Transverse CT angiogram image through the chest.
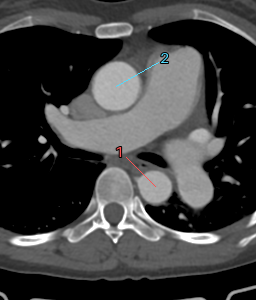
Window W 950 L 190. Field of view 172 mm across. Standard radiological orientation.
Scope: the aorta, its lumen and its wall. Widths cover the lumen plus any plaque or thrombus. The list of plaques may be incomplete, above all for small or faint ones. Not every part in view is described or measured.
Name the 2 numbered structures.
1. Patent lumen of the descending thoracic aorta.
2. Patent lumen of the ascending aorta.
No aneurysm, dissection or stenosis here.